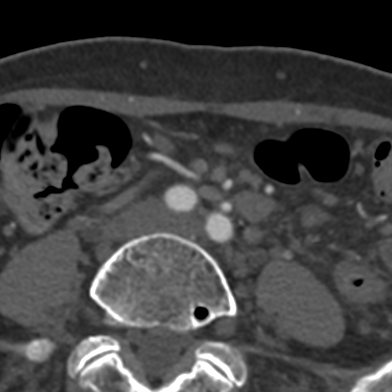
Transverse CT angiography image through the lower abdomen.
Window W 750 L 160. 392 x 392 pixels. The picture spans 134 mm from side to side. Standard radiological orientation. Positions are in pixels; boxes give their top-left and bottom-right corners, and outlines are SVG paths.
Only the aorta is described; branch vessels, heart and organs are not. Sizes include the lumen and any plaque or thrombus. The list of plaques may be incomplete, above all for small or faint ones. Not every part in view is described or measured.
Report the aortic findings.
Right iliac artery (x=185, y=203): no dissection or stenosis seen.
Left iliac artery x1=206 y1=211 x2=232 y2=241: not aneurysmal, dissected or narrowed, about 9 mm wide, cut at a slant.